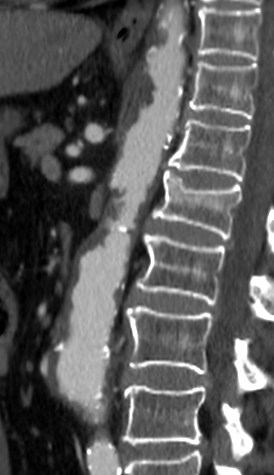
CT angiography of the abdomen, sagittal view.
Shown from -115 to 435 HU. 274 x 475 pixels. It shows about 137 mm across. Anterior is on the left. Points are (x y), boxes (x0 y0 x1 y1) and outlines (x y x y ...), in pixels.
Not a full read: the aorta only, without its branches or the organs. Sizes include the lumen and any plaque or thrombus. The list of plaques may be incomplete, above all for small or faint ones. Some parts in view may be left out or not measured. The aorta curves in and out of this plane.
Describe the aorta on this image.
Aorta from the descending thoracic part to the abdominal part outline (170 8 192 21 185 32 189 48 180 71 179 114 158 164 154 198 127 250 129 277 116 308 67 310 76 284 75 255 100 227 111 197 111 174 123 154 123 126 154 21): wider than usual in the abdominal part, greatest width here about 26 mm. Lumen: outline (170 8 177 9 184 31 172 134 160 149 134 227 120 229 129 242 113 291 115 307 75 308 80 259 104 245 109 222 124 205 125 189 111 187 112 174 131 126 154 102 147 58 154 54 151 47 167 42 168 31 159 24). Non-calcified wall material: outline (116 188 120 193 118 200 123 204 118 217 116 220 109 220 109 230 103 239 103 244 79 256 79 275 78 280 74 283 75 255 88 237 95 234 100 227 111 191); outline (143 71 148 72 154 83 153 102 139 111 137 121 125 132 123 126 127 122 135 88); outline (157 173 159 179 154 198 136 225 134 219 139 204 146 200 146 187). Calcified plaque: (123 229); (169 138); (180 91).
Abdominal aorta outline (72 309 116 309 109 341 109 348 114 349 110 352 115 354 110 360 115 365 108 382 114 404 107 411 110 419 100 424 104 429 87 427 90 424 80 419 82 414 55 395 48 382 52 334 61 312): aneurysmal dilatation, only partly in this plane. Lumen: outline (73 309 115 310 107 345 103 349 108 356 99 394 104 407 96 422 86 407 76 400 69 400 60 391 57 377 60 351 56 347 64 344 71 335). Non-calcified wall material: outline (53 350 59 352 55 372 59 392 67 396 67 403 55 395 48 382 49 369 52 367 49 361); outline (62 311 70 312 70 335 64 342 59 338 56 343 53 343 52 334 56 330 57 319); (106 401). Calcified plaque: (105 349).